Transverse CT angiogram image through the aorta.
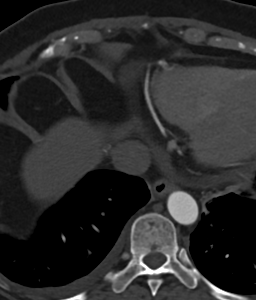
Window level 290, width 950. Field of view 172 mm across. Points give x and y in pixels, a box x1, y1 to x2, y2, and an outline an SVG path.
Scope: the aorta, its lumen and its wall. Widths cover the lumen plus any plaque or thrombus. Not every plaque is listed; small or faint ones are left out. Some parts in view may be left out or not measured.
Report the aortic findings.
Aorta x1=167 y1=191 x2=197 y2=224: normal, about 19 mm wide, cut at a slant.